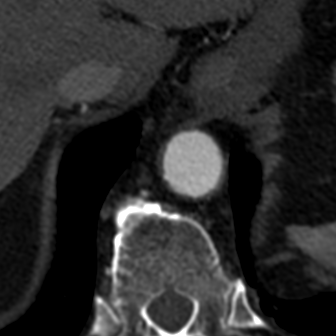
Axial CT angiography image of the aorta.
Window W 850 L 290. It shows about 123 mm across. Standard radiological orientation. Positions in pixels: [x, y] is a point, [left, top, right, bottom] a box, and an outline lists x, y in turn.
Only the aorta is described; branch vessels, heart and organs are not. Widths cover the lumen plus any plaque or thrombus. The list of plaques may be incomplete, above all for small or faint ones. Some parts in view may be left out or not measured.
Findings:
Aorta [165, 134, 219, 193]: no aneurysm, dissection or stenosis, measuring 22 by 20 mm.
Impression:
No aneurysm, dissection or stenosis here.